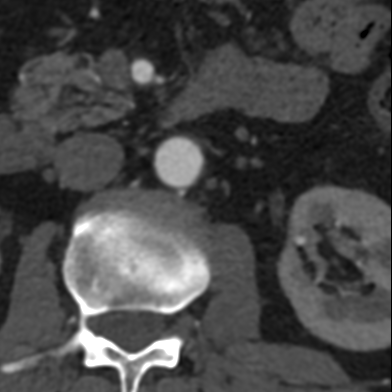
Transverse CT angiography image through the abdomen.
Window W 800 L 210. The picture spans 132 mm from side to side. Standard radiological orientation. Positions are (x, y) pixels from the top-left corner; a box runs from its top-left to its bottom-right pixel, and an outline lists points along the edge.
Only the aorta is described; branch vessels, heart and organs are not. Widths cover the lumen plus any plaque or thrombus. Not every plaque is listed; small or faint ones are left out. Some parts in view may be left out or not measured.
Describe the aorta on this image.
[{"segment": "abdominal aorta", "location": "(156, 138)-(201, 185)", "finding": "not aneurysmal, dissected or narrowed", "size": "about 16 mm across"}]